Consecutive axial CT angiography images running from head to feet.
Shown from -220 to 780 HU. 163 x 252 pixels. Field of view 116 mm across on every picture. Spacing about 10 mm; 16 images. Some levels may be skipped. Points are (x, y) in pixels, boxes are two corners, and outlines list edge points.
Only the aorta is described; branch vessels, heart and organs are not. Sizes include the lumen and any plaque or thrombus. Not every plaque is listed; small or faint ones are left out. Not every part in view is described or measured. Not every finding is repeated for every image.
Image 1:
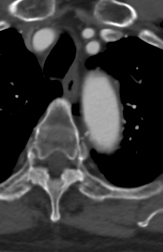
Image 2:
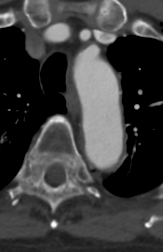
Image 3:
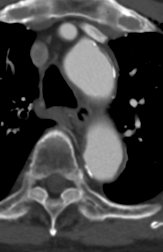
Image 1. Aortic arch (83, 70)-(120, 153): not aneurysmal, dissected or narrowed, cut lengthwise, about 26 mm wide. Non-calcified wall material: (113, 83); (116, 147).
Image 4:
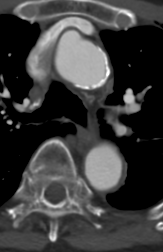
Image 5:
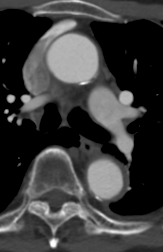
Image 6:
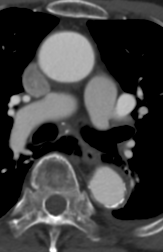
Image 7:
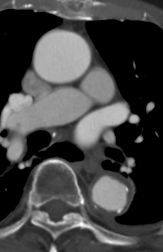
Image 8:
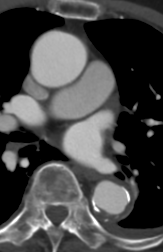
Image 5. Ascending aorta (47, 34)-(98, 85): borderline in width, below aneurysm size; no dissection or stenosis, 39 x 35 mm. Descending thoracic aorta (84, 154)-(129, 201): mild dilatation, about 31 mm wide, cut at a slant. Patent lumen: (105, 177). Non-calcified wall material: (125, 175), along the left anterior wall.
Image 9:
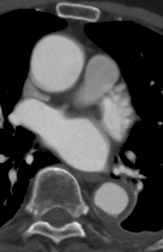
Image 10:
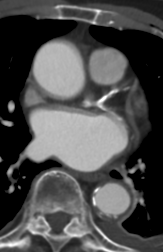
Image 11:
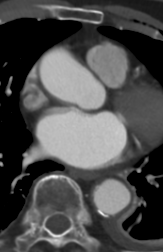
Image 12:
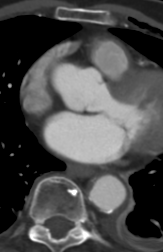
Image 9. Ascending aorta (31, 35)-(84, 91): mildly dilated, diameter about 40 mm. Descending thoracic aorta (91, 179)-(133, 221): single lumen, without aneurysm or stenosis, about 30 mm across. Patent lumen: (111, 198). Non-calcified wall material: (99, 185), on the right anterior side; (106, 216), along the posterior wall.
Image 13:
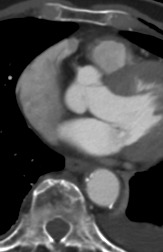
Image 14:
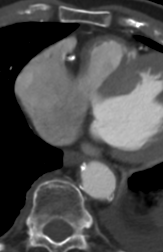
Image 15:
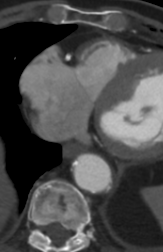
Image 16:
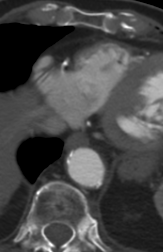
Image 15. Aorta (72, 154)-(117, 193): not aneurysmal, dissected or narrowed, about 26 mm wide, cut at a slant. Patent lumen: (93, 174). Non-calcified wall material: (114, 173), on the left side. Calcified plaque: (76, 163), along the right anterior wall.
Impression:
Mild dilatation of the ascending aorta and descending thoracic aorta, seen from images 4 to 9. In the parts described, no dissection or stenosis on these images. Calcified and non-calcified wall material.